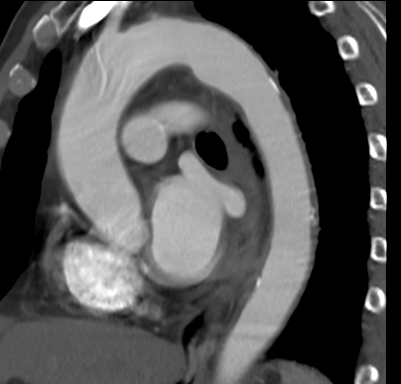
CT angiogram, oblique sagittal view along the aortic arch.
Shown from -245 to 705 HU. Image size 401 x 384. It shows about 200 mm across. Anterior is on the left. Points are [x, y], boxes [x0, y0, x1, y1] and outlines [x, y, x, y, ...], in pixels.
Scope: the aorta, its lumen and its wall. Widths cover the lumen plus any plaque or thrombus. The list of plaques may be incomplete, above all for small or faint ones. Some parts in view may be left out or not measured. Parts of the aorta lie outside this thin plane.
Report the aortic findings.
Aorta from the ascending part to the descending thoracic part [57, 14, 316, 383]: no dissection or stenosis seen; the true width is hard to judge on this cut, up to about 32 mm wide on this picture. Wall calcification: [273, 84].